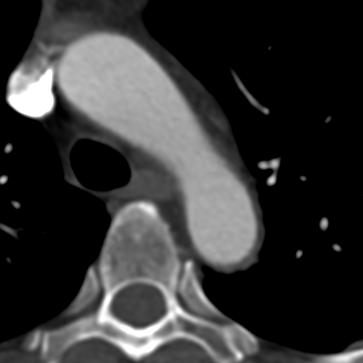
Transverse CT angiography image through the upper chest.
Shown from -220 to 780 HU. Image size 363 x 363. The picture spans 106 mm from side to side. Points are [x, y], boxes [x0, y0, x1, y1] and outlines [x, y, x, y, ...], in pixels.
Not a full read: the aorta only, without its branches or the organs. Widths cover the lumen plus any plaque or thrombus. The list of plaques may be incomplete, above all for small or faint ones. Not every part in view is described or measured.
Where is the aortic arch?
Outline [95, 32, 131, 39, 159, 65, 185, 100, 212, 150, 245, 188, 256, 221, 256, 238, 242, 259, 230, 264, 209, 261, 193, 243, 186, 196, 174, 171, 154, 153, 92, 119, 59, 88, 52, 68, 62, 58, 64, 49].
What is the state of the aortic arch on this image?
No aneurysm, dissection or stenosis.
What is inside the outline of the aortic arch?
Contrast-filled lumen: about 430 HU.
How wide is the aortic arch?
Seen along its length, about 25 mm in width.